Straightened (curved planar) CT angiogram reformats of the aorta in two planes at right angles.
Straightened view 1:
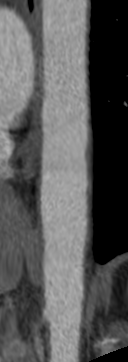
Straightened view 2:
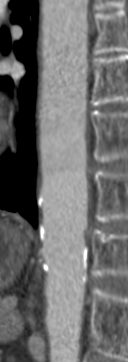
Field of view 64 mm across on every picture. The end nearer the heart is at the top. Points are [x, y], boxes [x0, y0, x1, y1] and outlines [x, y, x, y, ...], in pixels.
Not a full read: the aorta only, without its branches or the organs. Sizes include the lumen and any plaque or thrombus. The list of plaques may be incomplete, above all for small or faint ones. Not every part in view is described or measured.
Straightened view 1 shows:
Aorta from the descending thoracic part to the abdominal part outline [43, 0, 86, 0, 83, 53, 87, 107, 87, 139, 84, 150, 87, 219, 82, 249, 83, 289, 80, 302, 77, 361, 50, 361, 51, 331, 48, 319, 44, 317, 46, 305, 43, 270, 45, 240, 41, 212, 44, 136, 41, 115, 45, 96]: not aneurysmal, dissected or narrowed, greatest width here about 22 mm.
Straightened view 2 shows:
Aorta from the descending thoracic part to the abdominal part outline [44, 0, 87, 0, 84, 130, 87, 221, 83, 238, 88, 249, 77, 342, 78, 361, 51, 361, 46, 323, 47, 272, 41, 262, 45, 256, 41, 252, 43, 241, 40, 236, 40, 223, 45, 218, 37, 199, 42, 193, 43, 182, 40, 103]: no aneurysm, dissection or stenosis, greatest width here about 23 mm. Wall calcification: [42, 231]; [45, 267]; [85, 255].
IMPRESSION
No aneurysm, dissection or stenosis here. Atherosclerosis, with calcified plaque.